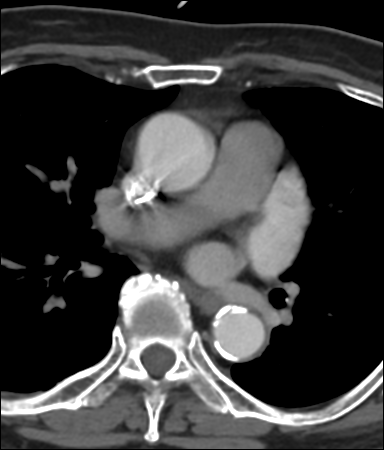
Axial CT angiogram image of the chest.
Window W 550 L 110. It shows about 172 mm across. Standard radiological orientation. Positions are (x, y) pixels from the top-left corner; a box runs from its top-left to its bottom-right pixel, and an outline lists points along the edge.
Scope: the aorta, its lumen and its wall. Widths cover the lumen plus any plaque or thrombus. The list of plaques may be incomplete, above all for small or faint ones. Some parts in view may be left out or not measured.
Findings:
Ascending aorta (137, 114)-(213, 191): not aneurysmal, dissected or narrowed, about 34 mm across. Lumen: near 220 HU.
Descending aorta (207, 303)-(264, 360): single lumen, without aneurysm or stenosis, about 26 mm across. Lumen: (240, 334), near 230 HU. Non-calcified plaque or thrombus: (210, 338), on the right side; (249, 309), on the left anterior side. Wall calcification: (224, 310), along the anterior wall; (226, 355), on the right posterior side.
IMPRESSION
No aneurysm, dissection or stenosis here. Atherosclerosis, with calcified plaque and non-calcified plaque or thrombus.